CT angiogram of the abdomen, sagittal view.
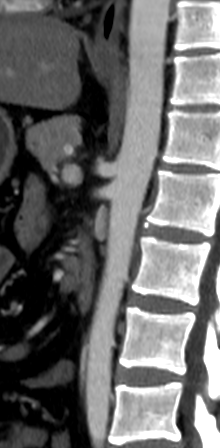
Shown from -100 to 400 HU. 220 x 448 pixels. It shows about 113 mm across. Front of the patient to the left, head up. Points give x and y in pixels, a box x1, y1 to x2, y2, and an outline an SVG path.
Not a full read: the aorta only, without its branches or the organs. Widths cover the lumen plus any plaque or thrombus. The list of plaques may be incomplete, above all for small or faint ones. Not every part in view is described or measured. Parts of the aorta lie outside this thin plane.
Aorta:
Aorta from the descending thoracic part to the abdominal part outline M133 0H169L162 41L156 153L136 215L126 276L112 320L105 425H89V344L109 259L113 201L107 197L106 191L117 177L109 173V167L122 153L131 95Z: unremarkable, greatest width here about 18 mm.
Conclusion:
Normal aorta here.